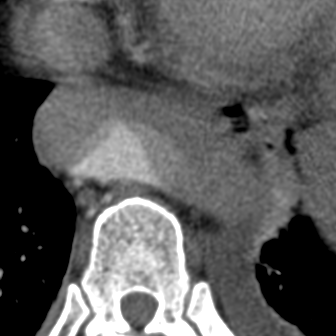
Transverse CT angiogram image through the chest.
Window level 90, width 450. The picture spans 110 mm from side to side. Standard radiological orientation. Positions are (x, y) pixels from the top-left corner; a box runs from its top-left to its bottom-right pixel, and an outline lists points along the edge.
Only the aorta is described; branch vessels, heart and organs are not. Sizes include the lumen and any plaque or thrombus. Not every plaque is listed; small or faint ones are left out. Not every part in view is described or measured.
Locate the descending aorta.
Outline (80, 82) (112, 82) (133, 93) (150, 93) (172, 105) (221, 121) (249, 145) (275, 185) (275, 200) (267, 215) (250, 227) (238, 227) (220, 213) (197, 205) (160, 184) (125, 176) (98, 178) (74, 174) (52, 164) (38, 146) (44, 110) (59, 91).
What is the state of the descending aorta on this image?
Dissected, with a true and a false lumen.
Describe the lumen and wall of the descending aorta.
True lumen: (121, 155), near 180 HU. False lumen: (202, 160), near 50 HU.
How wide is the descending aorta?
Cut lengthwise, about 31 mm wide.